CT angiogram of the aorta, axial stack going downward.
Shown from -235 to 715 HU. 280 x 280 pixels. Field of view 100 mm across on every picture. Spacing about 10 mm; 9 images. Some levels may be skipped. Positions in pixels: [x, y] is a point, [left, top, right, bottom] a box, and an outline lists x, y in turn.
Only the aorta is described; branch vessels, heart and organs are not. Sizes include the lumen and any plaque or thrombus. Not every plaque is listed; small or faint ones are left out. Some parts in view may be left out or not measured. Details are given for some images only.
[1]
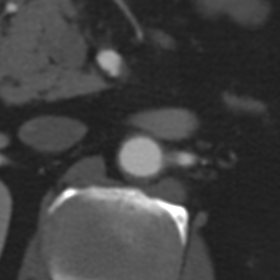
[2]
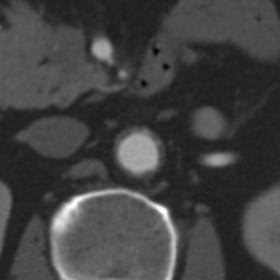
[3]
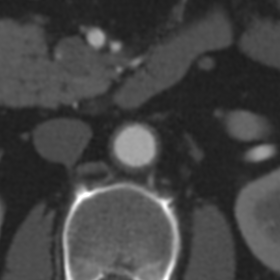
Image 3. Abdominal aorta outline [131, 125, 143, 127, 154, 138, 154, 156, 143, 165, 127, 165, 114, 152, 116, 136]: no aneurysm, dissection or stenosis, measuring 15 by 15 mm.
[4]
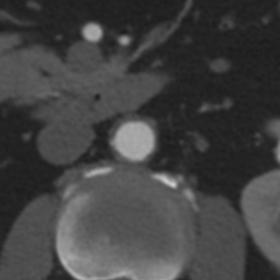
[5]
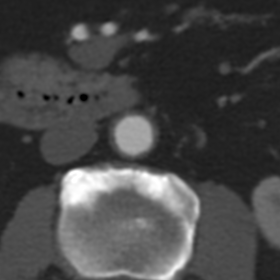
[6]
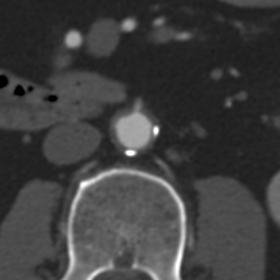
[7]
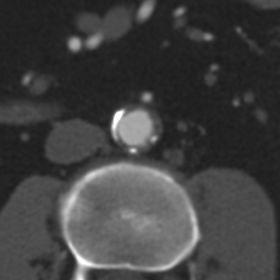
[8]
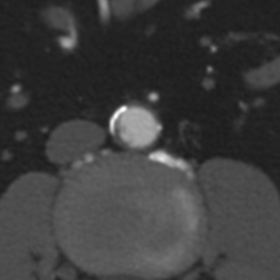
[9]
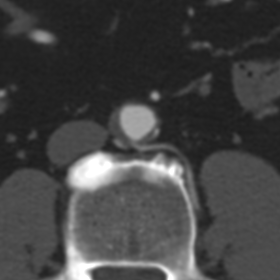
Image 6. Abdominal aorta outline [127, 106, 146, 110, 158, 124, 158, 137, 137, 156, 125, 156, 110, 135, 114, 116]: single lumen, without aneurysm or stenosis, 18 x 17 mm. Contrast-filled lumen: [134, 131]. Non-calcified wall material: [126, 111], on the right anterior side. Calcified plaque: [130, 152], on the posterior side; [156, 130], on the left side.
IMPRESSION
No aneurysm, dissection or stenosis on these images. Atherosclerosis, with calcified and non-calcified wall material.